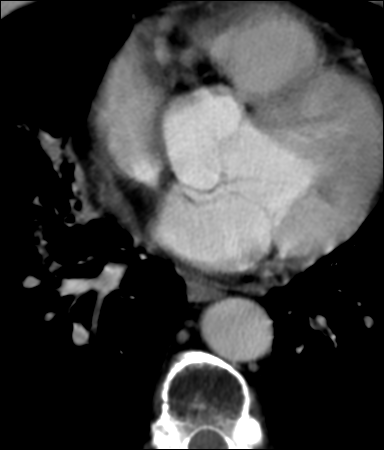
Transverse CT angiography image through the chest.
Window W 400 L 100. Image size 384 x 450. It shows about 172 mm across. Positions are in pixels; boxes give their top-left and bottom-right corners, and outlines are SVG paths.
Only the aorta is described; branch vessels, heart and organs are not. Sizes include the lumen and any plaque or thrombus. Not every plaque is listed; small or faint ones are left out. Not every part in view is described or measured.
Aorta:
Descending thoracic aorta x1=200 y1=300 x2=272 y2=359: single lumen, without aneurysm or stenosis, about 27 mm wide, cut at a slant. Lumen: about 140 HU.
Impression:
No aneurysm, dissection or stenosis here.